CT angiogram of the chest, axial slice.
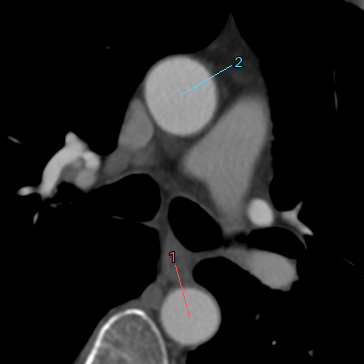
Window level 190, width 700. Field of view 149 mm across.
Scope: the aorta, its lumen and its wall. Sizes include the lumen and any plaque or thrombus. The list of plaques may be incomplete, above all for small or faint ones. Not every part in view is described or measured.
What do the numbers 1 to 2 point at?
1. Lumen of the descending aorta.
2. Lumen of the ascending aorta.
No aneurysm, dissection or stenosis here.